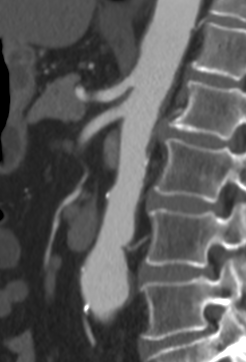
Sagittal CT angiography reformat of the abdominal aorta.
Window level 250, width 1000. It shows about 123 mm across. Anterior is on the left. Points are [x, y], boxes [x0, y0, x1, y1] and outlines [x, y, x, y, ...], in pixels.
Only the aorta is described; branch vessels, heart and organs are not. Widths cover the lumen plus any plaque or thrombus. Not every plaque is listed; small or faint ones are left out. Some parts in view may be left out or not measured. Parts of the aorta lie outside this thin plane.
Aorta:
Aorta from the descending thoracic part to the abdominal part outline [156, 0, 203, 0, 203, 3, 165, 110, 152, 127, 154, 141, 144, 173, 146, 183, 136, 203, 139, 205, 136, 227, 105, 227, 101, 225, 107, 207, 105, 193, 115, 183, 119, 169, 123, 121, 120, 103, 132, 89, 125, 79, 137, 63, 140, 39]: single lumen, without aneurysm or stenosis, greatest width here about 23 mm. Non-calcified plaque or thrombus: [149, 149]; outline [168, 92, 171, 95, 164, 112, 160, 114, 160, 107]. Wall calcification: [108, 195].
Abdominal aorta outline [101, 226, 134, 230, 128, 245, 130, 247, 124, 253, 128, 270, 127, 279, 131, 281, 128, 285, 132, 288, 131, 299, 127, 301, 128, 304, 123, 307, 122, 311, 116, 313, 108, 321, 100, 321, 93, 313, 83, 310, 81, 272, 78, 269, 79, 266, 84, 265]: aneurysm, cut off-center by this plane. Wall calcification: [86, 307].
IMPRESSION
Aneurysm of the abdominal aorta. Calcified and non-calcified wall material.